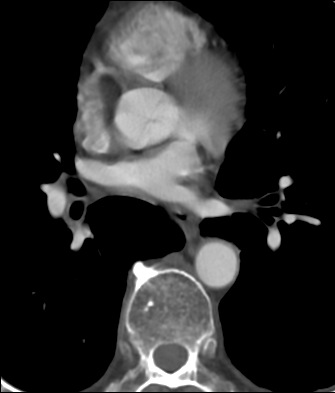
Axial CT angiogram image of the chest.
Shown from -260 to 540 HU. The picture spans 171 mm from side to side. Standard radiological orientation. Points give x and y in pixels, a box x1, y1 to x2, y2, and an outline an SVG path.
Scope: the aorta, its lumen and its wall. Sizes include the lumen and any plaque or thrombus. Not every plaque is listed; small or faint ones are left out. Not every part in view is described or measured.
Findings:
Descending aorta x1=197 y1=242 x2=235 y2=286: no aneurysm, dissection or stenosis, about 21 mm across.
IMPRESSION
No aneurysm, dissection or stenosis here.